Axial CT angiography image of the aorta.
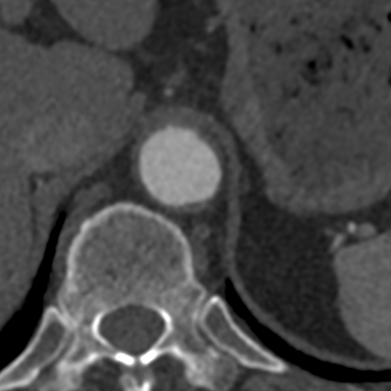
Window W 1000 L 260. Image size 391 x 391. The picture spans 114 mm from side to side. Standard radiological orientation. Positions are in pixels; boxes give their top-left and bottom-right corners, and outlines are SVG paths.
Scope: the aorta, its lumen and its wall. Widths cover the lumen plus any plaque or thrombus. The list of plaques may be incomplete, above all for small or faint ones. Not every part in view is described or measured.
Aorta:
Aorta x1=139 y1=127 x2=219 y2=204: no aneurysm, dissection or stenosis, about 23 mm across.
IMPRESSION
No aneurysm, dissection or stenosis here.